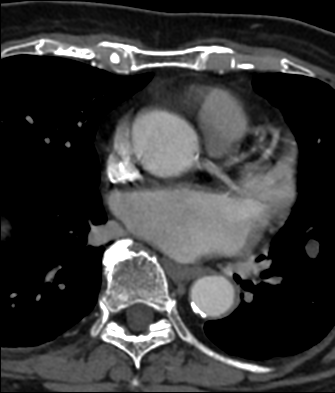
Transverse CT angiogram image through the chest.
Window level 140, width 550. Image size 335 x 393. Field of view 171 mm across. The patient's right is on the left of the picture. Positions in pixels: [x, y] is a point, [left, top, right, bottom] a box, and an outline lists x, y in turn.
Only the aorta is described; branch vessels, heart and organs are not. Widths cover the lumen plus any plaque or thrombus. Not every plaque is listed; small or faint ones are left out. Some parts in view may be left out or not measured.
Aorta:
Descending thoracic aorta outline [205, 271, 222, 272, 235, 285, 236, 303, 227, 315, 209, 319, 202, 317, 191, 308, 189, 289, 195, 278]: not aneurysmal, dissected or narrowed, 25 x 24 mm. Patent lumen: [214, 294]. Non-calcified wall material: [203, 274], on the right anterior side, about 60 HU. Wall calcification: [195, 308], on the right posterior side.
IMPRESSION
No aneurysm, dissection or stenosis here. Atherosclerosis, with calcified plaque and non-calcified plaque or thrombus.